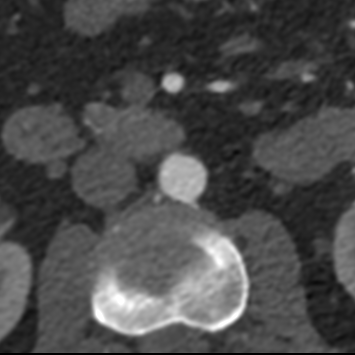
CT angiogram of the abdomen, axial slice.
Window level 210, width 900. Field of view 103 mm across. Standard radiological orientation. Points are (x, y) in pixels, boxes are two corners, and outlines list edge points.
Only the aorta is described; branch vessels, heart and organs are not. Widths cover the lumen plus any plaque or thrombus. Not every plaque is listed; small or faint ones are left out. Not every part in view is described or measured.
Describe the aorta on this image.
Abdominal aorta outline (171, 154) (192, 157) (204, 169) (204, 187) (192, 202) (173, 199) (161, 187) (161, 164): normal, about 14 mm across.